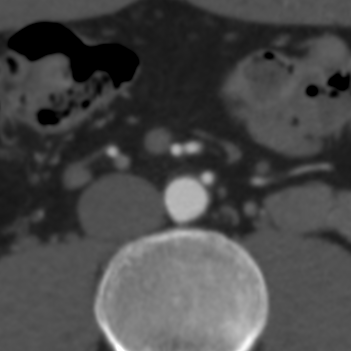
CT angiography of the abdomen, axial slice.
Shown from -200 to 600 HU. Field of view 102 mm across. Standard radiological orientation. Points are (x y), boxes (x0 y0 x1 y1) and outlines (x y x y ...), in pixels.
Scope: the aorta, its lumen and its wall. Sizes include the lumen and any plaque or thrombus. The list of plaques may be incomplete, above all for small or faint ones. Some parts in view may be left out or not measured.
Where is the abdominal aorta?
(168 180 204 218).
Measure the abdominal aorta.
Diameter about 11 mm.
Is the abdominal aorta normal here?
Unremarkable.
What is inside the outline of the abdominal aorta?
Patent lumen: about 360 HU.